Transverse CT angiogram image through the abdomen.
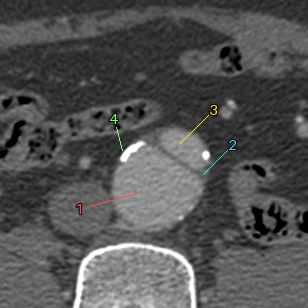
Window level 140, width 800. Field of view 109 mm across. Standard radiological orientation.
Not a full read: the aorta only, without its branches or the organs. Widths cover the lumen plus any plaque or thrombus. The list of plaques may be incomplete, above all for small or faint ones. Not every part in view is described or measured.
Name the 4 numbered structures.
1. False lumen of the abdominal aorta.
2. Non-calcified plaque or thrombus in the abdominal aorta.
3. True lumen of the abdominal aorta.
4. Calcified plaque in the abdominal aorta.
Dissection of the abdominal aorta. Aortic wall calcification.